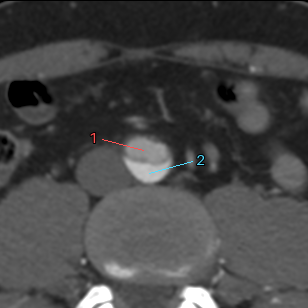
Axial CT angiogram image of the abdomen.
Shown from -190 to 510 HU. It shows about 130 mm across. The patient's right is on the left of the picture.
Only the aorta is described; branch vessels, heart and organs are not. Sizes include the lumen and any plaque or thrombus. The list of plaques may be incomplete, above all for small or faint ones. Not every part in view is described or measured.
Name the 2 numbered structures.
1. True lumen of the abdominal aorta.
2. False lumen of the abdominal aorta.
Dissection of the abdominal aorta.